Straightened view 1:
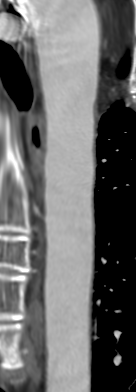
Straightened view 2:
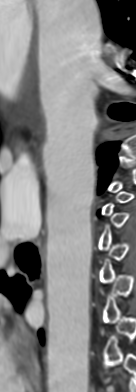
Straightened (curved planar) CT angiogram reformats of the aorta in two planes at right angles.
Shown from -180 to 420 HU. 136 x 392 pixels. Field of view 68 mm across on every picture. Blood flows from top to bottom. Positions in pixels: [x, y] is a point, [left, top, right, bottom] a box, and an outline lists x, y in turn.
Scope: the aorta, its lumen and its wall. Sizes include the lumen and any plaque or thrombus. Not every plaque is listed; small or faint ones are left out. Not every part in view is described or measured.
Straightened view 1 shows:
Aorta from the ascending part to the descending thoracic part [27, 0, 99, 391]: single lumen, without aneurysm or stenosis, up to about 31 mm wide on this picture.
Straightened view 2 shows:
Aorta from the ascending part to the descending thoracic part [33, 0, 105, 391]: single lumen, without aneurysm or stenosis, up to about 31 mm wide on this picture.
IMPRESSION
No aneurysm, dissection or stenosis here.